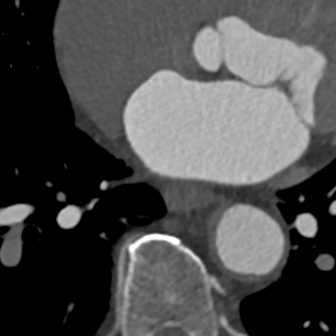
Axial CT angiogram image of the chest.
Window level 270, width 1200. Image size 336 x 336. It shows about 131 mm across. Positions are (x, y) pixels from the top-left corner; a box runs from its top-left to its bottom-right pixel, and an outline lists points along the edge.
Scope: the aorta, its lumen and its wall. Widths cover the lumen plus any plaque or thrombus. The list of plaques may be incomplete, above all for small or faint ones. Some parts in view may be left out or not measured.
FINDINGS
Descending thoracic aorta (216, 205)-(285, 280): single lumen, without aneurysm or stenosis, 30 x 26 mm. Non-calcified wall material: outline (269, 271) (273, 273) (259, 280) (245, 280) (234, 275) (235, 272) (266, 275), along the posterior wall.
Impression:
No aneurysm, dissection or stenosis here. Non-calcified plaque or thrombus.